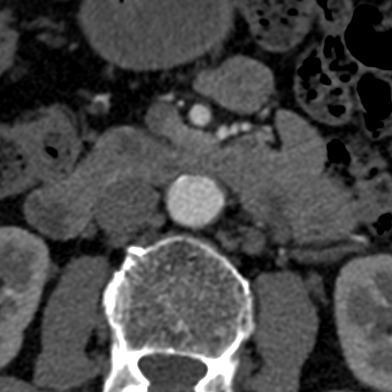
Transverse CT angiogram image through the abdomen.
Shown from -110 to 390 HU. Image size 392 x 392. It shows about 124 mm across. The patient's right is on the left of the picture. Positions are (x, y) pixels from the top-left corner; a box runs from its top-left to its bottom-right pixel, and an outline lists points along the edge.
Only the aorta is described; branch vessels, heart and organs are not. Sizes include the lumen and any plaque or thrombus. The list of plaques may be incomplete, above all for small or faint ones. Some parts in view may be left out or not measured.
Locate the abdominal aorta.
(168, 174)-(221, 226).
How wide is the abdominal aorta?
About 17 mm across.
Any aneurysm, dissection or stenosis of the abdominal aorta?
Single lumen, without aneurysm or stenosis.
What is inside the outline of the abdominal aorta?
Contrast-filled lumen: about 220 HU.